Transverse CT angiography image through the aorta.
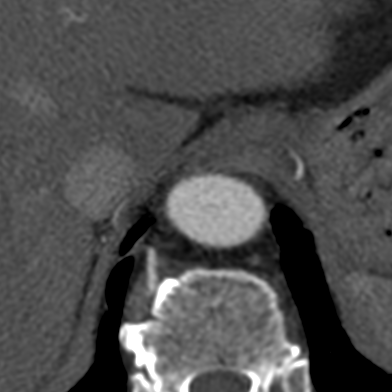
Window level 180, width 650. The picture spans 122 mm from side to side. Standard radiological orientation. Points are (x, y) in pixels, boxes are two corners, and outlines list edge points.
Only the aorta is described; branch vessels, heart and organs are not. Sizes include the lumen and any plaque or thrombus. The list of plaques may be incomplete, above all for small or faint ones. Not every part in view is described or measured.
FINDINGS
Aorta (170, 178)-(261, 241): not aneurysmal, dissected or narrowed, short axis about 20 mm (oblique cut).
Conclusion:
No aneurysm, dissection or stenosis here.